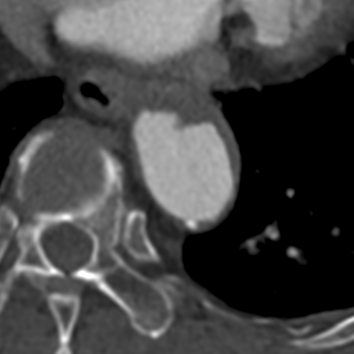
Transverse CT angiogram image through the chest.
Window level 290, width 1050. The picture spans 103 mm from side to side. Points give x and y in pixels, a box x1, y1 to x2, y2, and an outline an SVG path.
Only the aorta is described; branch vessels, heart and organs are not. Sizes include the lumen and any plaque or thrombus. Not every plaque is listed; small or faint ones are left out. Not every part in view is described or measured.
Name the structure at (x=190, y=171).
Contrast-filled lumen of the descending aorta.
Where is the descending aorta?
x1=131 y1=79 x2=236 y2=228.
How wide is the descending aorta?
About 30 mm wide, cut at a slant.
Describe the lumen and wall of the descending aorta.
Contrast-filled lumen: outline M143 109L173 112L180 128L200 123L215 126L229 156L233 191L212 221H200L194 214H170L152 196L133 138V124Z, on the posterior side. Non-calcified wall material: (x=135, y=159), on the right side; (x=192, y=105), along the anterior wall. Calcified plaque: (x=191, y=223), on the posterior side.
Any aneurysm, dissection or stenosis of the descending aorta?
Single lumen, without aneurysm or stenosis.